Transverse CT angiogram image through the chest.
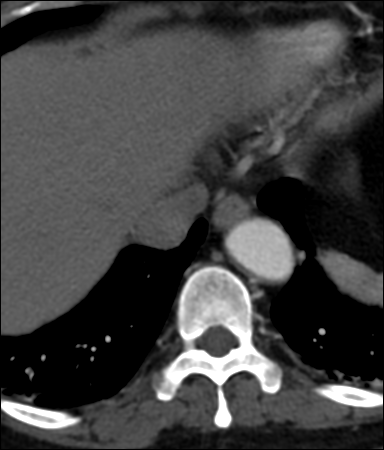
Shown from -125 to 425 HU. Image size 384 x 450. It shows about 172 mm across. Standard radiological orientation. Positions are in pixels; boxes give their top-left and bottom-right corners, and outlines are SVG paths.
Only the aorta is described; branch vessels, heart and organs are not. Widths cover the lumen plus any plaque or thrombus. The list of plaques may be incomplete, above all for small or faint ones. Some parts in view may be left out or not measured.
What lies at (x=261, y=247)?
Patent lumen of the descending aorta.
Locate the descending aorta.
Outline M244 221H268L284 234L291 255V269L284 278L251 275L231 260L227 237Z.
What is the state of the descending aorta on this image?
Not aneurysmal, dissected or narrowed.
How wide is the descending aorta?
Short axis about 24 mm (oblique cut).
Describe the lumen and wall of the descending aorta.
Patent lumen: near 250 HU.